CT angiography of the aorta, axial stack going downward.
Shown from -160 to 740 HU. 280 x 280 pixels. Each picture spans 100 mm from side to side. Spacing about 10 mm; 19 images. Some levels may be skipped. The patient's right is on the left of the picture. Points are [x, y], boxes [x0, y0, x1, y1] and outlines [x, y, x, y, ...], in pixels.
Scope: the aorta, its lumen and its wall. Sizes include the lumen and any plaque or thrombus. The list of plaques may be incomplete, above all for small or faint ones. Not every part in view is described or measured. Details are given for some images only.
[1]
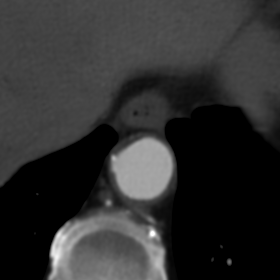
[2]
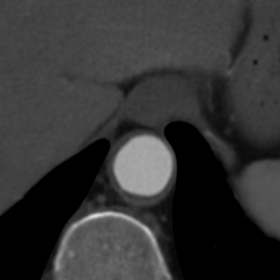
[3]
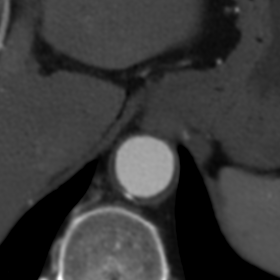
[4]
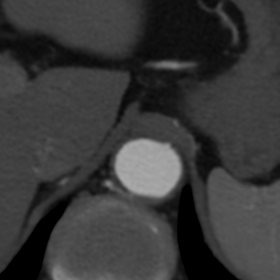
Image 4. Aorta [115, 139, 181, 198]: no aneurysm, dissection or stenosis, 24 x 21 mm.
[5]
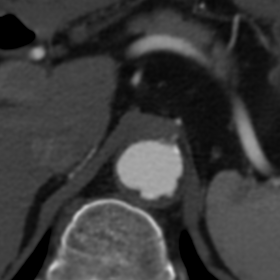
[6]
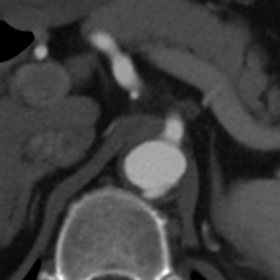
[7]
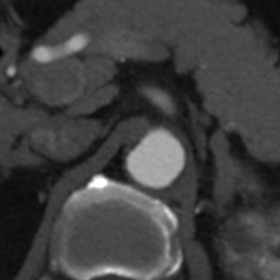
Image 5. Aorta [117, 141, 185, 206]: no aneurysm, dissection or stenosis, diameter about 24 mm. Non-calcified wall material: [134, 196], on the right posterior side; [161, 200], on the posterior side.
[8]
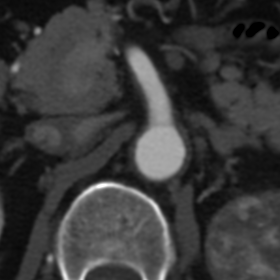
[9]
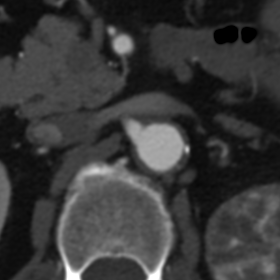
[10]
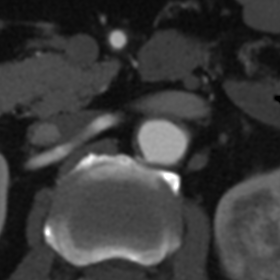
Image 9. Abdominal aorta [135, 124, 187, 170]: single lumen, without aneurysm or stenosis, measuring 19 by 17 mm.
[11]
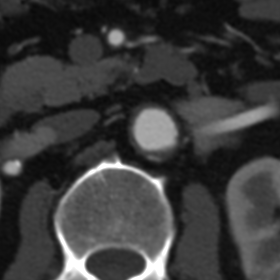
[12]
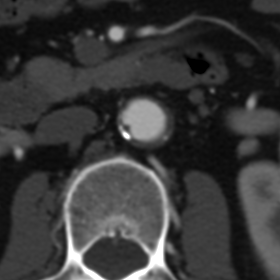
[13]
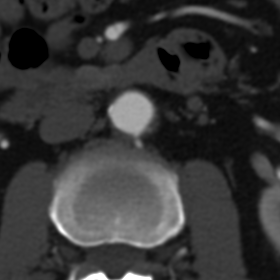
Image 11. Abdominal aorta [133, 109, 177, 149]: not aneurysmal, dissected or narrowed, diameter about 16 mm.
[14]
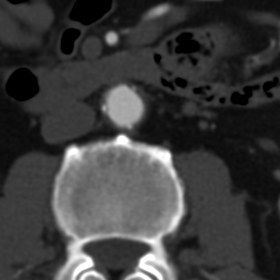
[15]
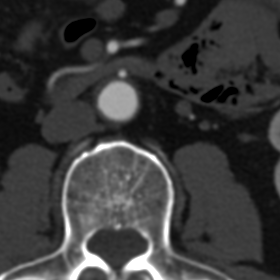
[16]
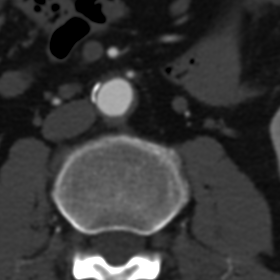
Image 14. Abdominal aorta [102, 85, 144, 129]: not aneurysmal, dissected or narrowed, 16 x 14 mm.
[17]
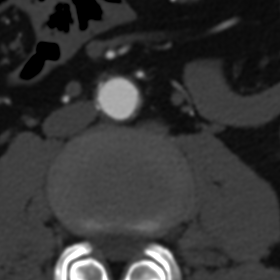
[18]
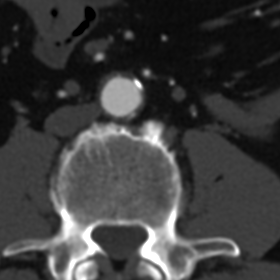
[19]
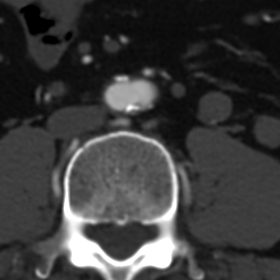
Image 17. Abdominal aorta [94, 77, 138, 119]: not aneurysmal, dissected or narrowed, about 16 mm across.
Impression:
No aneurysm, dissection or stenosis on these images. Atherosclerosis, with calcified plaque and non-calcified plaque or thrombus.